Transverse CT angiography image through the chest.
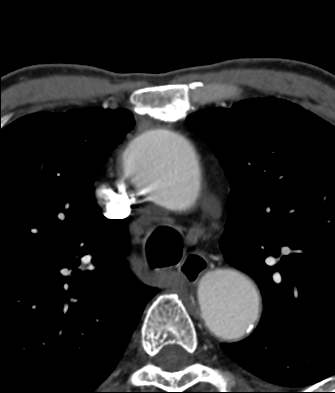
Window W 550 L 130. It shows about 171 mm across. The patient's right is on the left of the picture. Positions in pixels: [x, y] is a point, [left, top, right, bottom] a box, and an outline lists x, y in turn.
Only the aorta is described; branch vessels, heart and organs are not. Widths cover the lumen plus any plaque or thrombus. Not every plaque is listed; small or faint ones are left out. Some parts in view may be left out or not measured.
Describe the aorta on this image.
Ascending aorta: outline [156, 130, 172, 132, 181, 138, 193, 152, 197, 165, 198, 186, 194, 198, 184, 207, 168, 207, 153, 199, 148, 199, 139, 192, 138, 184, 124, 171, 124, 154, 131, 143, 139, 136]
- finding: single lumen, without dissection or stenosis; this cut does not show the true width
- size: about 34 mm wide, cut at a slant
Descending thoracic aorta: outline [218, 271, 235, 272, 244, 278, 256, 292, 256, 317, 237, 337, 223, 337, 216, 334, 203, 317, 199, 300, 200, 283, 206, 275, 214, 275]
- finding: mild dilatation
- size: diameter about 32 mm